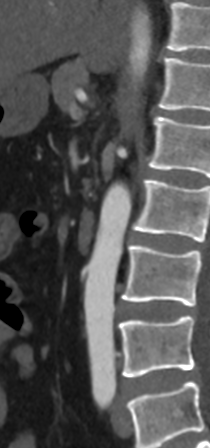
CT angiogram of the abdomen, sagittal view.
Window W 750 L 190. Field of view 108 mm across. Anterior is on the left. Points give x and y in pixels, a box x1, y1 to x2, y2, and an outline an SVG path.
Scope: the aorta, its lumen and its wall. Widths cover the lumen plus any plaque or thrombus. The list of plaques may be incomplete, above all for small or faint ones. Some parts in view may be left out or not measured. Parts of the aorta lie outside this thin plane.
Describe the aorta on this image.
Aorta from the descending thoracic part to the diaphragm: x1=131 y1=16 x2=149 y2=72
- finding: unremarkable
- size: cut off-center by this plane
Abdominal aorta: outline M115 185H120L126 190L130 205L120 244V255L116 265L112 292L115 389L111 400H97L92 383L86 326L87 266L99 236L104 200L109 190Z
- finding: normal
- size: up to about 14 mm wide on this picture